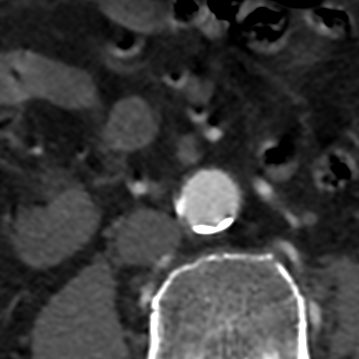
CT angiogram of the abdomen, axial slice.
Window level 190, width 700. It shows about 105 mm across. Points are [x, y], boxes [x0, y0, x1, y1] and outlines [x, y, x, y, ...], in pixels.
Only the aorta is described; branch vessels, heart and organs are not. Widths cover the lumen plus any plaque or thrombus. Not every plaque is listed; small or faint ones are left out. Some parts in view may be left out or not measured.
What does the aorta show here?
Abdominal aorta: [176, 169, 239, 232]
- finding: single lumen, without aneurysm or stenosis
- size: diameter about 19 mm
- calcified plaque: [179, 208], along the right wall; [203, 229], on the posterior side